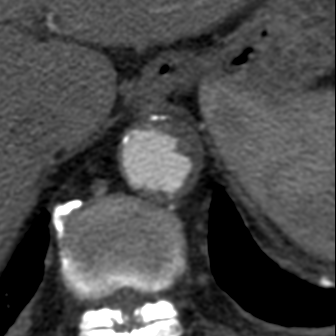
CT angiography of the aorta, axial slice.
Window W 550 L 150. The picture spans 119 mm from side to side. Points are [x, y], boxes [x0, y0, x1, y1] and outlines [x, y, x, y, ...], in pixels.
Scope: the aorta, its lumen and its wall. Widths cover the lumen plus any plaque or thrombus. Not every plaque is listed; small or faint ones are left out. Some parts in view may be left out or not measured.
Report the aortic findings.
[{"segment": "aorta", "location": "[123, 113, 203, 198]", "finding": "wider than usual", "size": "diameter about 30 mm", "lumen": "outline [133, 130, 154, 130, 168, 135, 175, 141, 173, 151, 188, 160, 190, 168, 174, 191, 159, 187, 152, 189, 144, 183, 136, 186, 130, 181, 123, 164, 123, 138, 128, 135, 131, 139]", "non-calcified plaque or thrombus": "[141, 125], on the right anterior side; outline [169, 118, 178, 118, 197, 134, 203, 151, 201, 172, 192, 187, 178, 197, 146, 197, 139, 191, 141, 186, 174, 192, 191, 168, 189, 158, 176, 151, 176, 140, 151, 126, 157, 120, 167, 128], on the left side"}]